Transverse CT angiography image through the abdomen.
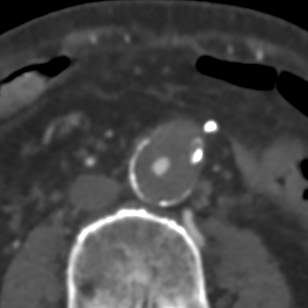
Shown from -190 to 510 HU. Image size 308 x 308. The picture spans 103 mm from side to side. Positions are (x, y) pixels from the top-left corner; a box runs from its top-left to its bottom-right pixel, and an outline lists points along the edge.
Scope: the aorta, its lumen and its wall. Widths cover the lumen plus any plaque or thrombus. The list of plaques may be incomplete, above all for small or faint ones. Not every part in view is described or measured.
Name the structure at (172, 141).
Non-calcified wall material in the abdominal aorta.
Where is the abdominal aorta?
(130, 123)-(205, 205).
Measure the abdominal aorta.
Measuring 30 by 22 mm.
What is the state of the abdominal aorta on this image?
Luminal narrowing.
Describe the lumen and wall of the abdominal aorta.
Contrast-filled lumen: (160, 166), taking 5% of the vessel's area, near 300 HU. Non-calcified wall material: outline (167, 123) (187, 123) (198, 130) (191, 136) (185, 154) (190, 165) (201, 166) (201, 172) (182, 191) (153, 197) (140, 188) (136, 162) (138, 154) (152, 144) (150, 134), about 60 HU. Wall calcification: (198, 155), along the left wall.